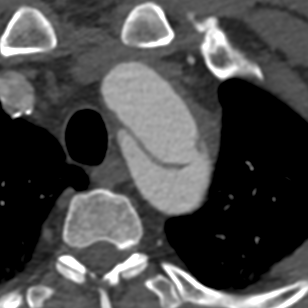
CT angiogram of the upper chest, axial slice.
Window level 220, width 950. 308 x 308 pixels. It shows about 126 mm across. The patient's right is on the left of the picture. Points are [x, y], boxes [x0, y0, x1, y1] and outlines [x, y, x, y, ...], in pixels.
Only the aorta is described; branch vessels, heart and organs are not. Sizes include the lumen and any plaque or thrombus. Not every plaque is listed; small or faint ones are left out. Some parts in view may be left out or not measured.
FINDINGS
Aortic arch [110, 62, 208, 212]: partly dissected, cut lengthwise, about 30 mm wide. True lumen: [155, 114], near 360 HU. False lumen: outline [134, 142, 152, 162, 168, 170, 186, 167, 197, 152, 206, 157, 206, 185, 199, 200, 189, 210, 161, 210, 141, 193, 122, 149, 122, 146], about 350 HU.
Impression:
Dissection in part of the aortic arch.